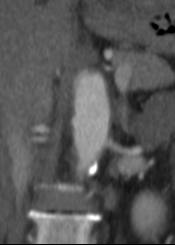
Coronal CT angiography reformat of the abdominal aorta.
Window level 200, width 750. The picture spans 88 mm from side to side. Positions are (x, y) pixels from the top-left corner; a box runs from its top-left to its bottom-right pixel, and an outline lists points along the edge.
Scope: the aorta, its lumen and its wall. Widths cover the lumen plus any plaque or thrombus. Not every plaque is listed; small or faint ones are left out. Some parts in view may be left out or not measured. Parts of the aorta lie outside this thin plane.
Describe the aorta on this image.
[{"segment": "aorta from the diaphragm to the abdominal part", "location": "(73, 73)-(108, 174)", "finding": "no aneurysm, dissection or stenosis", "size": "only partly in this plane", "calcified plaque": "(92, 170)"}]